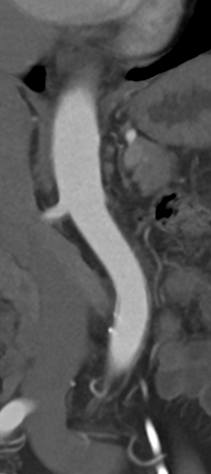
Coronal CT angiography reformat of the abdominal aorta.
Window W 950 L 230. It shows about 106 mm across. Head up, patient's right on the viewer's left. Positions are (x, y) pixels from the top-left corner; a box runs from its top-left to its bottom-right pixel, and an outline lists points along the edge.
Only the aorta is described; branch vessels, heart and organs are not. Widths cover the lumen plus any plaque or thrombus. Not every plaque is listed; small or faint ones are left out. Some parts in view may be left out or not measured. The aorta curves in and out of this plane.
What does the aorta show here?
Aorta from the diaphragm to the abdominal part outline (70, 90) (81, 90) (91, 96) (104, 205) (144, 278) (147, 319) (140, 344) (125, 369) (113, 369) (109, 359) (111, 338) (107, 333) (115, 324) (113, 317) (117, 303) (113, 279) (59, 202) (52, 156) (53, 127) (61, 100): no aneurysm, dissection or stenosis, up to about 23 mm wide on this picture.